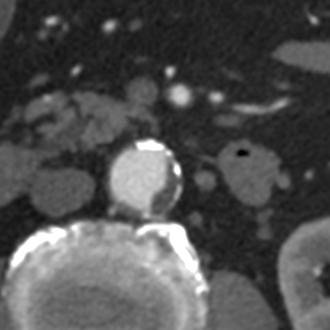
CT angiography of the abdomen, axial slice.
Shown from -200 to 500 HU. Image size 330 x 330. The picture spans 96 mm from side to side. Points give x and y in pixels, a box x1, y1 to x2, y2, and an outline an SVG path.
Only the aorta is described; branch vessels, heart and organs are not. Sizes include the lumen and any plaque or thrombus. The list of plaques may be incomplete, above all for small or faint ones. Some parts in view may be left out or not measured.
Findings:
Abdominal aorta outline M140 139L159 141L173 153L180 167L178 197L152 219L127 212L114 199L110 188V174L117 158Z: single lumen, without aneurysm or stenosis, 23 x 21 mm. Contrast-filled lumen: outline M131 149L162 151L171 160L164 172V186L150 197L148 212L117 200L110 184L114 163Z, about 340 HU. Non-calcified wall material: outline M169 172L177 180L171 202L163 212L154 214L149 209L151 197L165 186Z, on the left posterior side. Calcified plaque: (x=154, y=146), along the left anterior wall.
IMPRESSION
No aneurysm, dissection or stenosis here. Atherosclerosis, with calcified plaque and non-calcified plaque or thrombus.